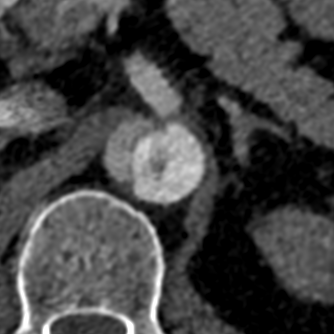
Axial CT angiogram image of the aorta.
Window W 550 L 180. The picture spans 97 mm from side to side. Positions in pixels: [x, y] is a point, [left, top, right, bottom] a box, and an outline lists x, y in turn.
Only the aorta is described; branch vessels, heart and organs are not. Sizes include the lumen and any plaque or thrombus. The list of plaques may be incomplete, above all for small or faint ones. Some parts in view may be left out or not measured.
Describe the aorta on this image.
Aorta [108, 122, 204, 201]: dissection, measuring 29 by 23 mm. True lumen: outline [133, 123, 139, 132, 130, 141, 121, 141, 133, 158, 128, 161, 128, 178, 119, 179, 108, 166, 108, 141, 125, 124], along the right wall. False lumen: [182, 159], along the left wall, about 290 HU.